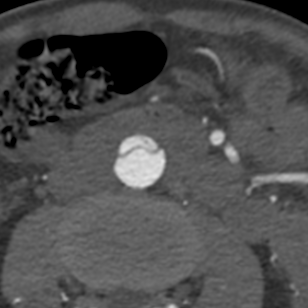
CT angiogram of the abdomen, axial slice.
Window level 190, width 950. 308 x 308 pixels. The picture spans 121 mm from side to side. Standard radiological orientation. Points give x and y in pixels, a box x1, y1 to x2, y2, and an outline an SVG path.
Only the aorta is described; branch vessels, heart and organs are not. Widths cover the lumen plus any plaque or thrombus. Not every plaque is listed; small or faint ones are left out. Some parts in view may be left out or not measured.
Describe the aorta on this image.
Abdominal aorta outline M133 135L150 137L164 153L162 173L145 187L127 185L115 173L120 144Z: dissected, with a true and a false lumen, measuring 21 by 20 mm. True lumen: (x=137, y=141), along the anterior wall, about 450 HU. False lumen: outline M136 147L152 148L154 152L160 149L164 159L162 173L145 187L127 185L115 173L117 158L127 156Z, near 500 HU.